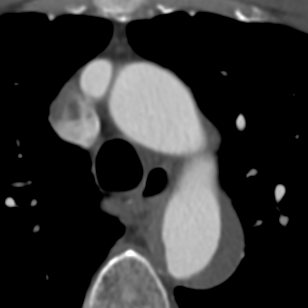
CT angiography of the upper chest, axial slice.
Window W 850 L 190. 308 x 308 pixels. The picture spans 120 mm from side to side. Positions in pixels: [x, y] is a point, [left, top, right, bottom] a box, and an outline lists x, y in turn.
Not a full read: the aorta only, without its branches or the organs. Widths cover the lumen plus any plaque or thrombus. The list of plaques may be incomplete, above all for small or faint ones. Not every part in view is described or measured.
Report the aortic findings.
Aortic arch: outline [134, 62, 171, 74, 218, 131, 210, 155, 213, 181, 237, 212, 241, 251, 213, 286, 189, 288, 152, 261, 149, 222, 178, 185, 187, 162, 131, 139, 111, 116, 103, 96, 106, 71]
- finding: wider than usual
- size: seen along its length, about 35 mm in width
- contrast-filled lumen: outline [134, 62, 167, 71, 186, 89, 203, 131, 203, 147, 197, 154, 213, 164, 220, 233, 210, 260, 187, 277, 175, 277, 168, 270, 163, 220, 187, 165, 197, 155, 157, 151, 131, 139, 117, 125, 110, 111, 111, 87, 118, 71]
- non-calcified plaque or thrombus: outline [172, 189, 174, 193, 165, 207, 162, 220, 162, 241, 170, 275, 165, 276, 152, 261, 149, 222]; outline [198, 114, 218, 131, 218, 145, 210, 152, 209, 158, 199, 156, 204, 147, 204, 131]; outline [215, 187, 237, 212, 241, 251, 237, 262, 213, 286, 189, 288, 174, 279, 198, 273, 211, 260, 218, 246, 221, 220]